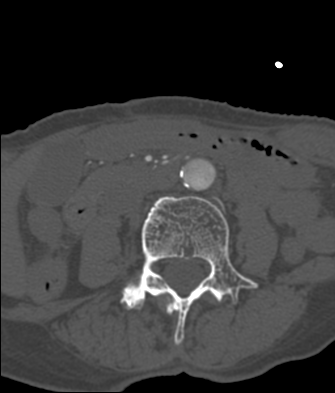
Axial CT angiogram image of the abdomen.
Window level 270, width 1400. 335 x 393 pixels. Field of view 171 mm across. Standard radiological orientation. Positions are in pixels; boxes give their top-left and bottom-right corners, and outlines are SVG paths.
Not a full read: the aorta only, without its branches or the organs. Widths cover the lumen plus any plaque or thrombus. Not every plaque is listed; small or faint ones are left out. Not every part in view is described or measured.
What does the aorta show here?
[{"segment": "abdominal aorta", "location": "x1=178 y1=159 x2=215 y2=190", "finding": "no aneurysm, dissection or stenosis", "size": "20 x 16 mm", "wall calcification": "(x=181, y=173), along the right wall; (x=186, y=185), along the right posterior wall"}]